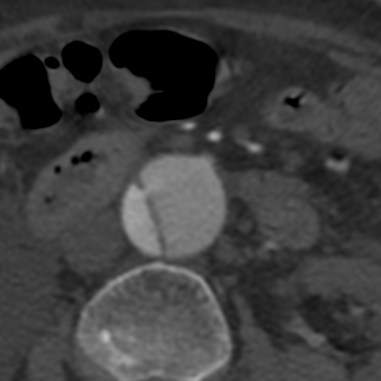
Axial CT angiogram image of the abdomen.
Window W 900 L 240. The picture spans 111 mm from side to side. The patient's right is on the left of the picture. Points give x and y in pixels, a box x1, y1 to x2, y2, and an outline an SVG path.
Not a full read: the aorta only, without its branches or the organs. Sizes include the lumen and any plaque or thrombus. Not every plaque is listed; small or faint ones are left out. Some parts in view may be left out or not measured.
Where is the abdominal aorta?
Outline M163 155L204 158L214 168L223 190V221L218 233L202 249L183 256H149L127 236L121 219L125 191L151 160Z.
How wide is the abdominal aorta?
Diameter about 30 mm.
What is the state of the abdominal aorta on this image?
Dissection, with two lumens.
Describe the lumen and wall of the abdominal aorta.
True lumen: outline M133 183L143 193L156 222L163 250L160 256L144 253L123 228V195Z, on the right posterior side, about 310 HU. False lumen: outline M163 155L204 158L214 168L223 190V221L218 233L202 249L183 256L165 253L167 246L150 211L153 202L144 200L141 190L139 172Z, about 230 HU.